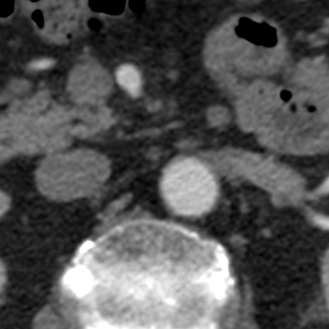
Transverse CT angiography image through the abdomen.
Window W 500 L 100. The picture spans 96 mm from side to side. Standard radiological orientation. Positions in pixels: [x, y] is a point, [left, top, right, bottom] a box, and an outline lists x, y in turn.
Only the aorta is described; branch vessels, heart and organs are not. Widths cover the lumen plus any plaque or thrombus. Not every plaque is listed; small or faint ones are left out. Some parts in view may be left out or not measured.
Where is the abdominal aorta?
[165, 161, 214, 213].
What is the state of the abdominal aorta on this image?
Not aneurysmal, dissected or narrowed.
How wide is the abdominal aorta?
Diameter about 15 mm.
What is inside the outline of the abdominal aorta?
Lumen: near 220 HU.